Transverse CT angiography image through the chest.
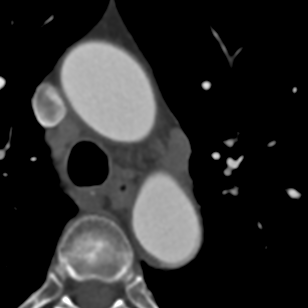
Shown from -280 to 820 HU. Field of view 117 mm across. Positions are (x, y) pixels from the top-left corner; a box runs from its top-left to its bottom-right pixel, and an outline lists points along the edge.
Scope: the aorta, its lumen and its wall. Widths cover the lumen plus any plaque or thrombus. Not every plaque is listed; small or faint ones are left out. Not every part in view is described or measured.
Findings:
Ascending aorta (62, 43)-(153, 139): single lumen, without aneurysm or stenosis, about 29 mm wide, cut at a slant. Patent lumen: about 490 HU.
Descending aorta (133, 175)-(201, 266): not aneurysmal, dissected or narrowed, about 25 mm wide, cut at a slant. Non-calcified plaque or thrombus: outline (136, 240) (168, 265) (160, 266) (148, 261) (136, 248), on the right posterior side.
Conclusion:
No aneurysm, dissection or stenosis here. Atherosclerosis, with non-calcified plaque or thrombus.